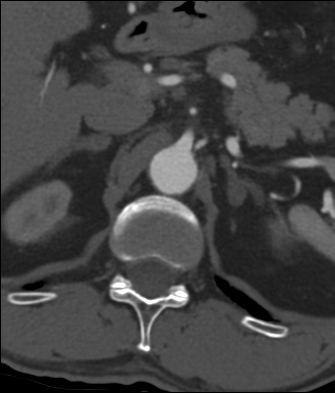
CT angiogram of the aorta, axial slice.
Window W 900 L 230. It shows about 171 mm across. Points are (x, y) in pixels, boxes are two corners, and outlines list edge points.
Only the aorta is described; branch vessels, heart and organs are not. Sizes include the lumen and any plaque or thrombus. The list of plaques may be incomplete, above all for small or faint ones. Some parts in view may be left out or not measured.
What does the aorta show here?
Aorta: (149, 145)-(197, 194)
- finding: no aneurysm, dissection or stenosis
- size: diameter about 25 mm
- patent lumen: near 370 HU